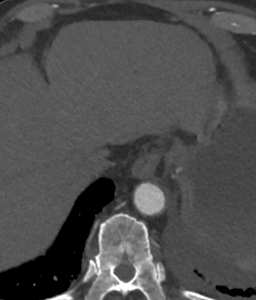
Transverse CT angiography image through the aorta.
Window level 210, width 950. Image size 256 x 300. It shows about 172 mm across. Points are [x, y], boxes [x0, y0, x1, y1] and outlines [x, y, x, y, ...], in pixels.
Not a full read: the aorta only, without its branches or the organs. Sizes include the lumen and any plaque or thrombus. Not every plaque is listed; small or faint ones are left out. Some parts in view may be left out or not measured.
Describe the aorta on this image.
Aorta [134, 182, 164, 214]: not aneurysmal, dissected or narrowed, measuring 23 by 20 mm.